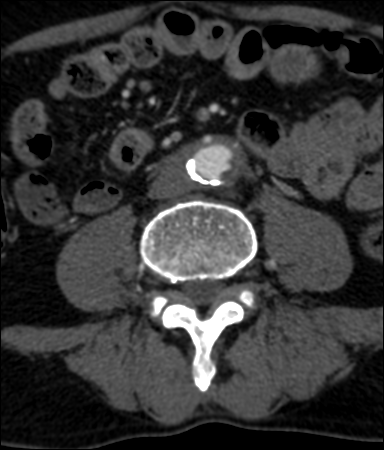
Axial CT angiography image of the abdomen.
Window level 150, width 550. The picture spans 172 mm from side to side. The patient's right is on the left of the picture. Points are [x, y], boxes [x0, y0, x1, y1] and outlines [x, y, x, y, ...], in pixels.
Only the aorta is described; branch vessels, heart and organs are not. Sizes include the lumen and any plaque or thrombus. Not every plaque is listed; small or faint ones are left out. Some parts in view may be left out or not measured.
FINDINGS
Abdominal aorta [186, 137, 242, 185]: stenosis, measuring 27 by 22 mm. Lumen: outline [213, 144, 230, 150, 231, 157, 227, 161, 230, 167, 219, 177, 204, 177, 204, 173, 199, 170, 198, 162, 195, 161, 195, 153], taking 40% of the vessel's area. Non-calcified plaque or thrombus: outline [205, 137, 226, 137, 239, 146, 242, 152, 242, 167, 233, 179, 227, 182, 221, 179, 221, 174, 231, 167, 229, 160, 233, 156, 231, 150, 223, 144, 213, 143, 200, 147, 194, 155, 188, 156, 191, 145], on the left anterior side, near 60 HU. Calcified plaque: [190, 166], on the right posterior side.
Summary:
Stenosis of the abdominal aorta. Calcified plaque.